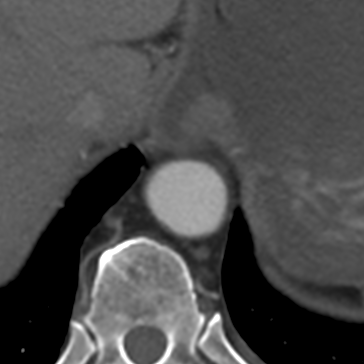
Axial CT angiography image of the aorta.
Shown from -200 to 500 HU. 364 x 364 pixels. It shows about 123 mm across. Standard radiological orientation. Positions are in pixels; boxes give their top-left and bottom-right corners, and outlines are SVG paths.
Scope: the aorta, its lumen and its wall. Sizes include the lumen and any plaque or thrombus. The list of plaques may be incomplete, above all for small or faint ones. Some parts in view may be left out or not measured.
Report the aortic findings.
Aorta x1=148 y1=163 x2=223 y2=233: single lumen, without aneurysm or stenosis, 26 x 24 mm. Lumen: near 250 HU.